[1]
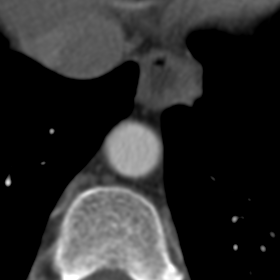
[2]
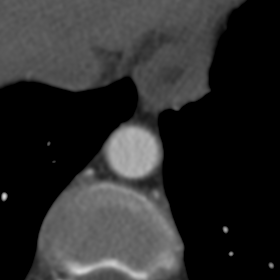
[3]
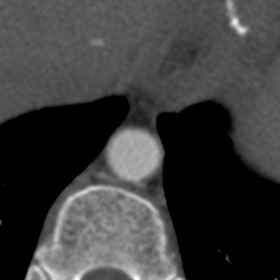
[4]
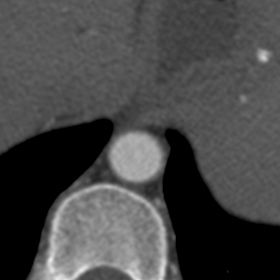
Axial CT angiogram series of the aorta from top to bottom.
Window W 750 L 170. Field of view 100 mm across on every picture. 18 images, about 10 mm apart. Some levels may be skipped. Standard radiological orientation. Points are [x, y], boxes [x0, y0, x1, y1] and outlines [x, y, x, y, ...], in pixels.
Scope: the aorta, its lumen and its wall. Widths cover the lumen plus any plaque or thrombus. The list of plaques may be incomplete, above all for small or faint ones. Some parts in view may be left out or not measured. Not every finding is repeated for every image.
Image 2. Aorta [107, 127, 159, 177]: not aneurysmal, dissected or narrowed, about 19 mm across.
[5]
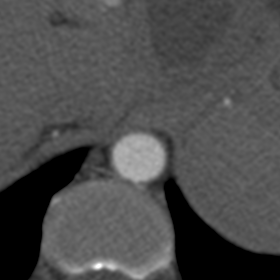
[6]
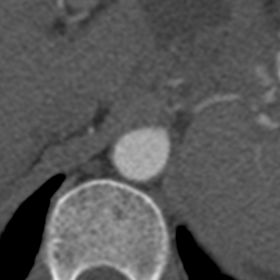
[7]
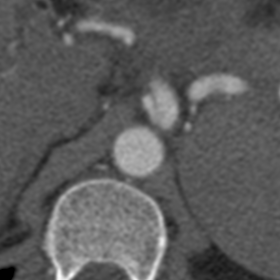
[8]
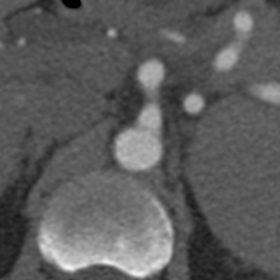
Image 6. Aorta [113, 127, 168, 180]: no aneurysm, dissection or stenosis, 20 x 19 mm.
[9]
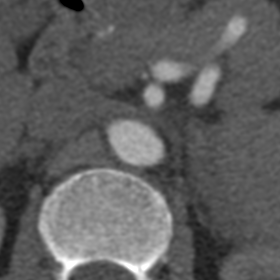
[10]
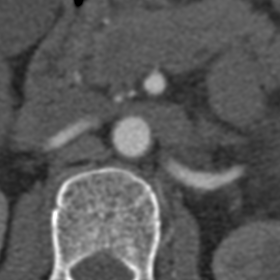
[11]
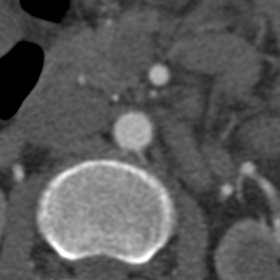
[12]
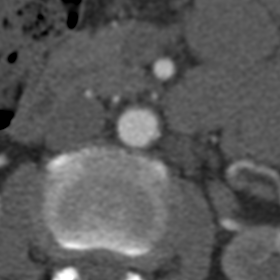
Image 10. Abdominal aorta [115, 116, 149, 154]: single lumen, without aneurysm or stenosis, measuring 14 by 12 mm.
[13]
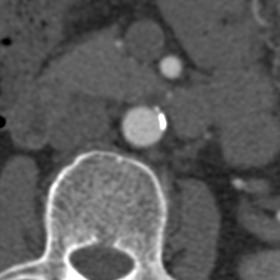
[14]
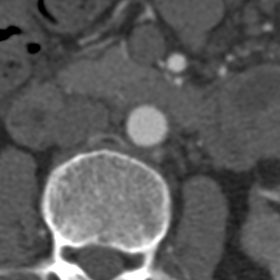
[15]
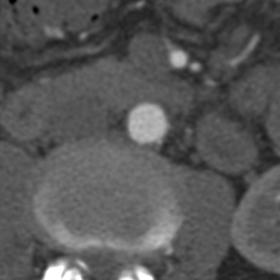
Image 14. Abdominal aorta [126, 106, 166, 145]: no aneurysm, dissection or stenosis, 15 x 14 mm.
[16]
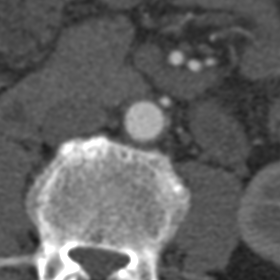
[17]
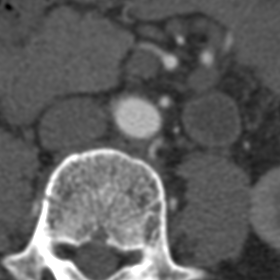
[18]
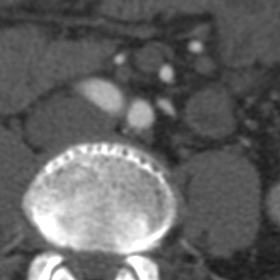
Image 16. Abdominal aorta [126, 102, 164, 137]: not aneurysmal, dissected or narrowed, measuring 14 by 13 mm.
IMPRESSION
No aneurysm, dissection or stenosis on these images. Atherosclerosis, with calcified plaque.